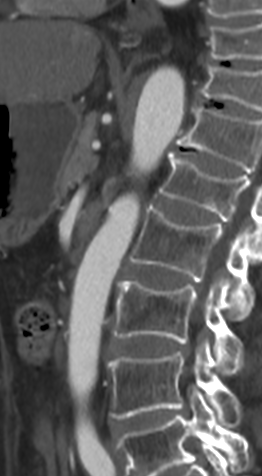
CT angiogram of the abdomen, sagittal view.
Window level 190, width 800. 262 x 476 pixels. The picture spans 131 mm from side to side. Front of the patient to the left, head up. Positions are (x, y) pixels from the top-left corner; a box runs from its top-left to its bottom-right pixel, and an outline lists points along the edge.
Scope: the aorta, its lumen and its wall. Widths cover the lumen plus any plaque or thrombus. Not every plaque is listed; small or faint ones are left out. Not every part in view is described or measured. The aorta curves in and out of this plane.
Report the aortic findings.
Aorta from the diaphragm to the abdominal part (133, 69)-(183, 169): not aneurysmal, dissected or narrowed, up to about 22 mm wide on this picture.
Abdominal aorta outline (122, 198) (134, 198) (137, 203) (137, 217) (109, 284) (99, 329) (94, 379) (85, 394) (78, 394) (72, 384) (69, 367) (69, 330) (75, 282) (91, 242) (111, 215) (110, 207): no aneurysm, dissection or stenosis, up to about 17 mm wide on this picture.